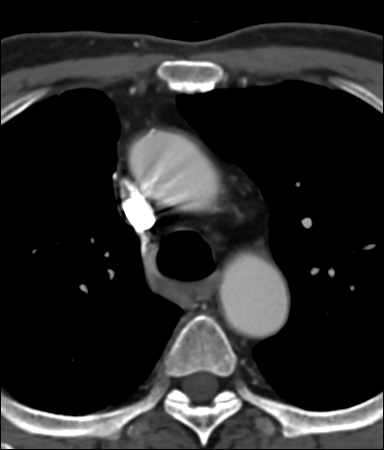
Transverse CT angiography image through the chest.
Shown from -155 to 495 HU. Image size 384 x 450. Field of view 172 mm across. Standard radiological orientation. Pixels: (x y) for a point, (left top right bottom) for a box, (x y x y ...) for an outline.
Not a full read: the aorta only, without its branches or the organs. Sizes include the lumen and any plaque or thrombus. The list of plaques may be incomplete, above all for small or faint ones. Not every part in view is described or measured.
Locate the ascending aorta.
(131 128 216 209).
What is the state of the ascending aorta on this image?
No aneurysm, dissection or stenosis.
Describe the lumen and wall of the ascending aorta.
Contrast-filled lumen: near 260 HU.
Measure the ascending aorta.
About 29 mm wide, cut at a slant.
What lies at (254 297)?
Contrast-filled lumen of the descending aorta.
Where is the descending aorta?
(221 255 285 335).
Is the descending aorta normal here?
No aneurysm, dissection or stenosis.
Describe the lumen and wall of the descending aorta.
Contrast-filled lumen: about 250 HU.
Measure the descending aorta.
Short axis about 29 mm (oblique cut).